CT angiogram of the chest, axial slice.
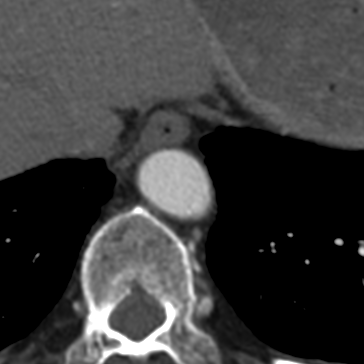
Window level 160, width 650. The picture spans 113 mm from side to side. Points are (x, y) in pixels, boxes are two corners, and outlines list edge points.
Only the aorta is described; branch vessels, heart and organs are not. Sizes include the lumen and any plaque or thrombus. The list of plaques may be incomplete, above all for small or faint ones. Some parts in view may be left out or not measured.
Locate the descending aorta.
(142, 153)-(206, 214).
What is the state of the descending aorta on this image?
No aneurysm, dissection or stenosis.
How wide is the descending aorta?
About 18 mm wide, cut at a slant.
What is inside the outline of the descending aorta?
Lumen: about 300 HU.